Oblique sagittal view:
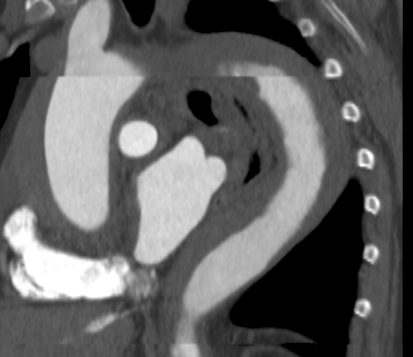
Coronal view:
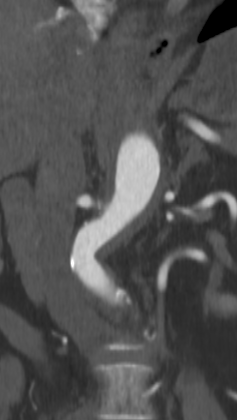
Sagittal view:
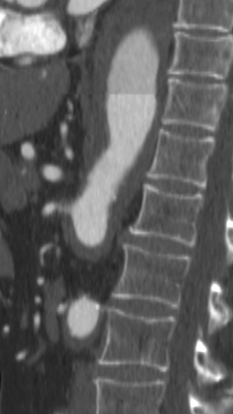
Oblique sagittal, coronal and sagittal CT reformats along the aorta.
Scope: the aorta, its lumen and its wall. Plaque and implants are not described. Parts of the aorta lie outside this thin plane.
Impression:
Contrast-enhanced, arterial phase. Diagnosis for the scan as a whole: untreated aortic dissection.